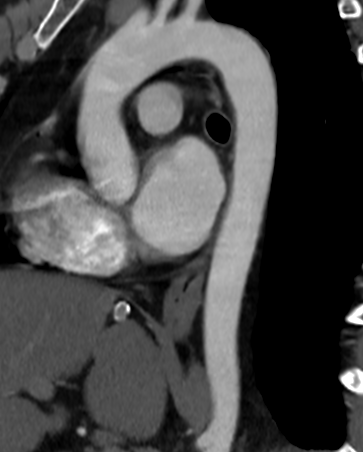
CT angiography, oblique sagittal view along the aortic arch.
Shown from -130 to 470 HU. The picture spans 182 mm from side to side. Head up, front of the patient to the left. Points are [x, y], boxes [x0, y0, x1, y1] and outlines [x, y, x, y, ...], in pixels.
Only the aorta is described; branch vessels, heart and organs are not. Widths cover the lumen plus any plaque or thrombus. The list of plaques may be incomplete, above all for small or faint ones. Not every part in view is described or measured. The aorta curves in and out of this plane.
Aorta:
Aorta from the ascending part to the descending thoracic part [80, 10, 275, 451]: not aneurysmal, dissected or narrowed, greatest width here about 25 mm.
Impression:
No aneurysm, dissection or stenosis here.